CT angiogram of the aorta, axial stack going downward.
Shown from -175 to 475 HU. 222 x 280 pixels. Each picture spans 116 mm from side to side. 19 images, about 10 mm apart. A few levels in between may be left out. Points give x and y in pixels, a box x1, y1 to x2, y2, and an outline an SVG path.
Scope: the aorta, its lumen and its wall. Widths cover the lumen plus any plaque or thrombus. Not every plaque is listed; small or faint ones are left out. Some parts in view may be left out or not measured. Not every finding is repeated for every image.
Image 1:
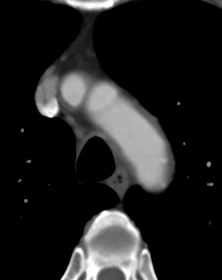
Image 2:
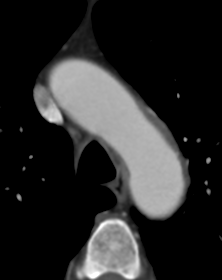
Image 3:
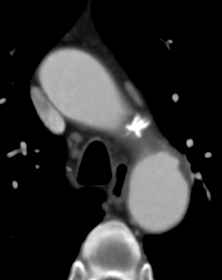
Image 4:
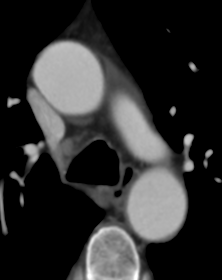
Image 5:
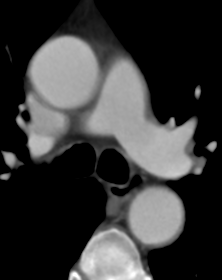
Image 2. Aortic arch outline M66 58H84L101 66L162 122L173 139L181 158L186 163L187 174L182 200L169 216L151 218L142 213L133 203L126 189L124 163L117 152L102 138L84 131L57 109L53 94L48 89V72L57 62Z: not aneurysmal, dissected or narrowed, cut lengthwise, about 32 mm wide. Non-calcified plaque or thrombus: (x=160, y=126); (x=184, y=171).
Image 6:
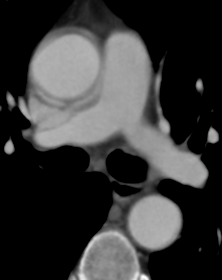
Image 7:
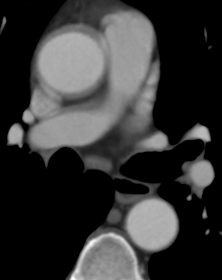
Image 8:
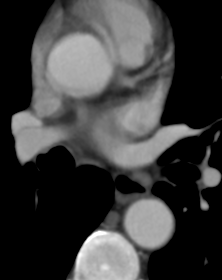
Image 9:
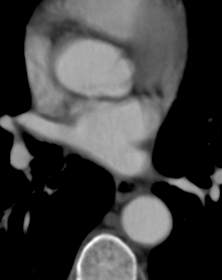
Image 7. Proximal ascending aorta x1=38 y1=31 x2=109 y2=96: borderline calibre; not dissected or narrowed, 38 x 33 mm. Descending aorta x1=126 y1=199 x2=176 y2=249: no aneurysm, dissection or stenosis, 27 x 26 mm.
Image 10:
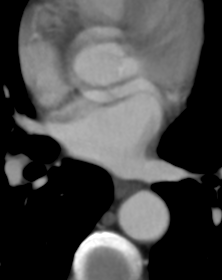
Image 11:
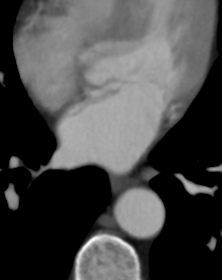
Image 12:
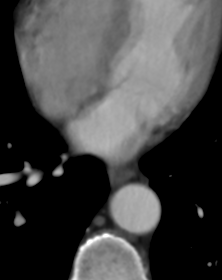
Image 12. Descending aorta x1=111 y1=184 x2=159 y2=232: single lumen, without aneurysm or stenosis, 26 x 25 mm.
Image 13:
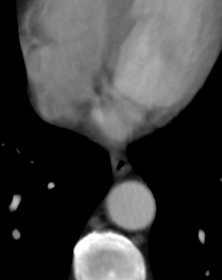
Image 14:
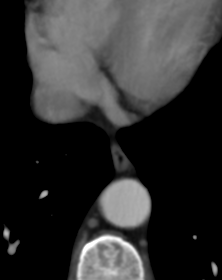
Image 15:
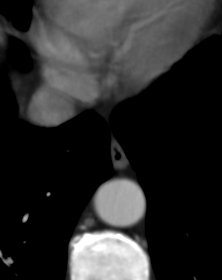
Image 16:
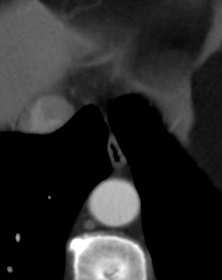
Image 16. Descending aorta x1=89 y1=179 x2=138 y2=225: not aneurysmal, dissected or narrowed, about 25 mm across.
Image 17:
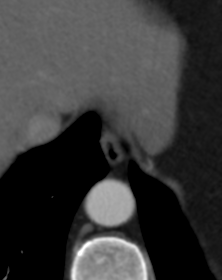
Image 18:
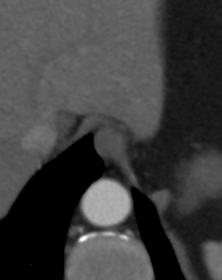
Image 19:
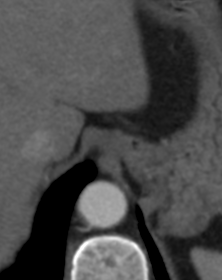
Image 18. Aorta x1=83 y1=179 x2=129 y2=225: no aneurysm, dissection or stenosis, 25 x 24 mm.
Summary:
Mild dilatation of the descending aorta, seen on image 4. Borderline calibre of the ascending aorta, seen from images 4 to 8. No dissection or stenosis on these images. Atherosclerosis, with calcified and non-calcified wall material.